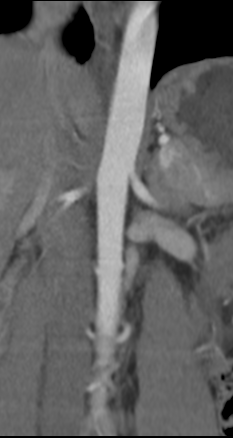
CT angiogram of the abdomen, coronal view.
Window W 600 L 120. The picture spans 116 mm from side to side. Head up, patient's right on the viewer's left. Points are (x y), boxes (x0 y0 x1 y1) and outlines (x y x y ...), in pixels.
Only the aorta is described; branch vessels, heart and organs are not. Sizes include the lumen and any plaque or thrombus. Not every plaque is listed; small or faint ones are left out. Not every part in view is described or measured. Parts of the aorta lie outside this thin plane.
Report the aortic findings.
Aorta from the descending thoracic part to the abdominal part outline (140 1 150 1 153 5 152 56 133 176 127 180 125 188 121 269 112 334 103 334 99 321 97 272 98 175 127 26): normal, greatest width here about 16 mm.